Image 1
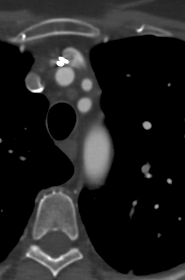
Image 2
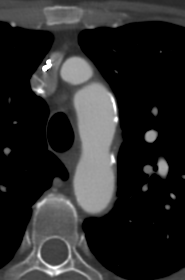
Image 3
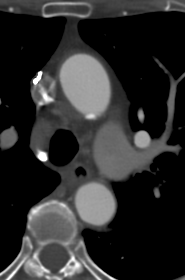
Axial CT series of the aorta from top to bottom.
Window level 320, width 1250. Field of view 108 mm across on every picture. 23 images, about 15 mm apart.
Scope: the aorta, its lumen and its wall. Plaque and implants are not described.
Images 1-3 pass through the ascending aorta, aortic arch and descending aorta.
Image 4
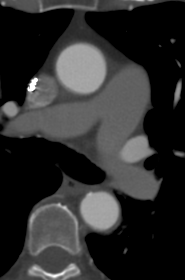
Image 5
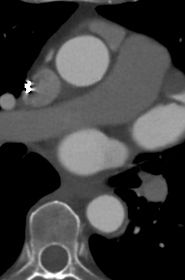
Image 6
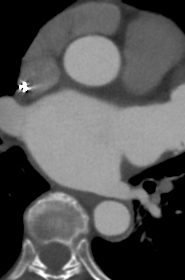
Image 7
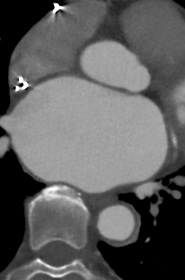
Images 4-7 pass through the ascending aorta and descending aorta.
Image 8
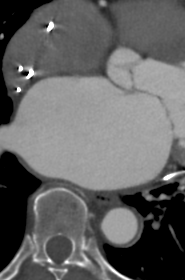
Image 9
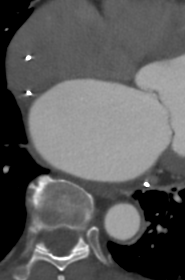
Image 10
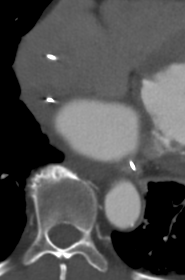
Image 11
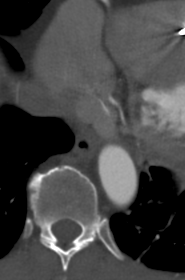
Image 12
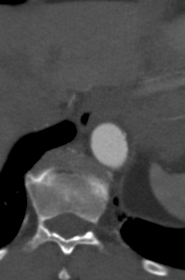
Images 8-12 pass through the proximal ascending aorta and descending aorta.
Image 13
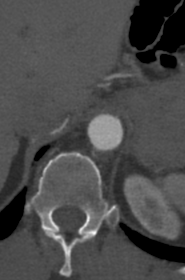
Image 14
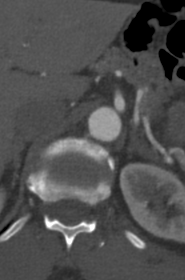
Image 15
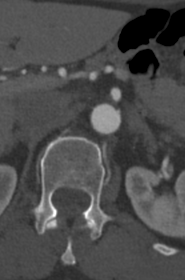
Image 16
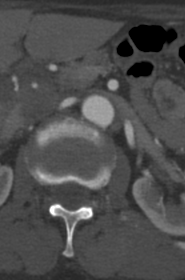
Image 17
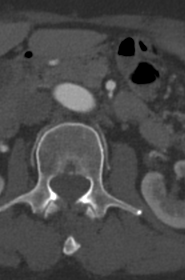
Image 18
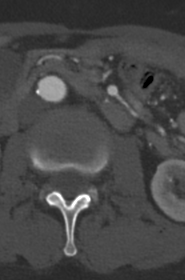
Images 16 to 18: abdominal aorta.
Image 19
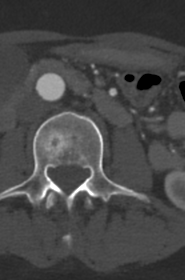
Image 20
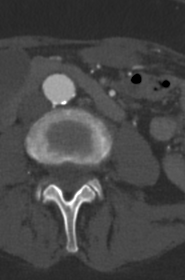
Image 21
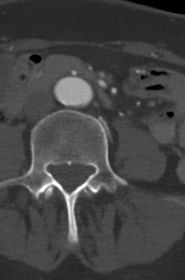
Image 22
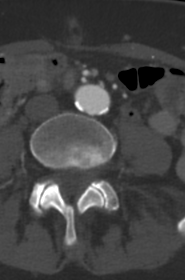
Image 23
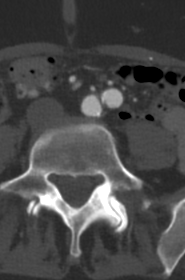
Images 19-23 pass through the abdominal aorta and aortic bifurcation.
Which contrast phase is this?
Contrast-enhanced, arterial phase. Attenuation in the aorta is near 490 HU.
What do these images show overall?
No aneurysm or dissection; normal aorta or age-related change in a patient over 70.